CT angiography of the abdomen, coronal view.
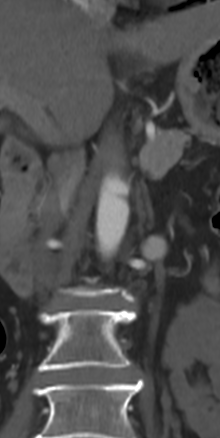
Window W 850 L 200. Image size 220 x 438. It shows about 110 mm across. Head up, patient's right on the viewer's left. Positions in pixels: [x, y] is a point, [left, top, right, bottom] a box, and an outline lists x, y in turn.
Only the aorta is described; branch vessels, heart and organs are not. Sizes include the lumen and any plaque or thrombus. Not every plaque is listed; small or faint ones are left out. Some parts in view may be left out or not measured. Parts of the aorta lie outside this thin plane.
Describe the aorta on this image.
Abdominal aorta: [98, 177, 127, 249]
- finding: not aneurysmal, dissected or narrowed
- size: greatest width here about 14 mm